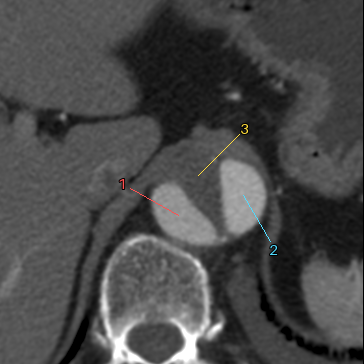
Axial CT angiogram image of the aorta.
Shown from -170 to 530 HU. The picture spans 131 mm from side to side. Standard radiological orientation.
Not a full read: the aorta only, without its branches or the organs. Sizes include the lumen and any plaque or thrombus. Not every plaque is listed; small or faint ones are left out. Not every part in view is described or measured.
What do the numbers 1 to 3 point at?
1. False lumen of the aorta.
2. True lumen of the aorta.
3. Non-calcified wall material in the aorta.
Dissection of the aorta.